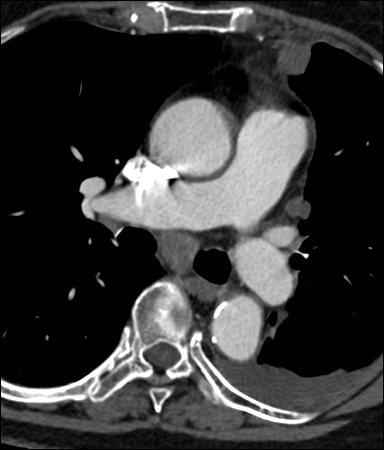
Transverse CT angiogram image through the chest.
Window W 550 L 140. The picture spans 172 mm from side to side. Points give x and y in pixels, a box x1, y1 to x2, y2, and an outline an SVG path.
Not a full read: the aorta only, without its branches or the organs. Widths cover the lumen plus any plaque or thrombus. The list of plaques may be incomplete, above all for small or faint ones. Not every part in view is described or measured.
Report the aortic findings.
[{"segment": "ascending aorta", "location": "outline M188 99L209 101L221 113L228 126V158L220 168L203 176L178 174L164 167L150 152V135L156 120L169 107Z", "finding": "borderline in width, below aneurysm size; no dissection or stenosis", "size": "diameter about 36 mm", "contrast-filled lumen": "near 260 HU"},
{"segment": "descending thoracic aorta", "location": "outline M234 296L249 297L260 308L257 345L248 359L229 357L212 340L215 309Z", "finding": "single lumen, without aneurysm or stenosis", "size": "short axis about 22 mm (oblique cut)", "wall calcification": "(x=214, y=339), on the right side; (x=218, y=310), on the right anterior side"}]